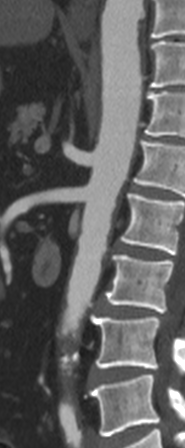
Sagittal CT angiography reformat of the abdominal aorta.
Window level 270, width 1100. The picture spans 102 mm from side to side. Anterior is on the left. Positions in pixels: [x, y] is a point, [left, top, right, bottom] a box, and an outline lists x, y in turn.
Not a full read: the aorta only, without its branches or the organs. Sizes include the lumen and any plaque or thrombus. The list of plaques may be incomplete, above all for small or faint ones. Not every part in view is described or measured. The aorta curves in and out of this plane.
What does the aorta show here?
Aorta from the descending thoracic part to the abdominal part outline [108, 0, 141, 0, 135, 22, 139, 104, 127, 170, 113, 199, 92, 292, 77, 326, 63, 330, 83, 233, 85, 190, 94, 172, 91, 154, 99, 145, 104, 115, 102, 22]: single lumen, without aneurysm or stenosis, up to about 20 mm wide on this picture.